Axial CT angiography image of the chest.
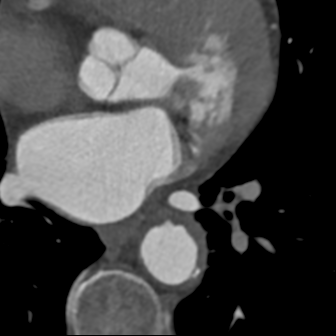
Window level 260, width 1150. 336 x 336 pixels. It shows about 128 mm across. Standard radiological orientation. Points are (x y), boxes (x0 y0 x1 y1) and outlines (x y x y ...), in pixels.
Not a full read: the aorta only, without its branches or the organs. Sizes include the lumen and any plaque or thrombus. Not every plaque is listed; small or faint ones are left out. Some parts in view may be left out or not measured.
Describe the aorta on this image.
Descending aorta (140 218 199 284): no aneurysm, dissection or stenosis, 27 x 22 mm. Non-calcified plaque or thrombus: (176 221), on the anterior side.